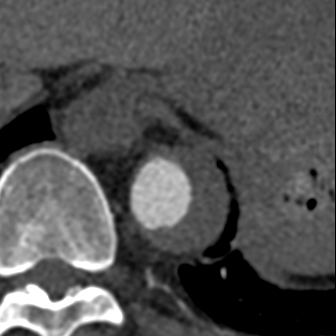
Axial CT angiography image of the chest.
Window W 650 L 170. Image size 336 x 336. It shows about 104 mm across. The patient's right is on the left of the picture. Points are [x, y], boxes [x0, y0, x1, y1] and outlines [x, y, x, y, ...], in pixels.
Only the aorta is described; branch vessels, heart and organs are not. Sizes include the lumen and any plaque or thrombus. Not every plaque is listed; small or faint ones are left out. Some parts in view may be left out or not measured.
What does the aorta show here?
Descending thoracic aorta [132, 147, 229, 250]: non-enhancing wall thickening beside a narrowed lumen, 33 x 30 mm. Lumen: [161, 194], on the right side, taking 40% of the vessel's area. Wall thickening: [207, 208], on the left side.